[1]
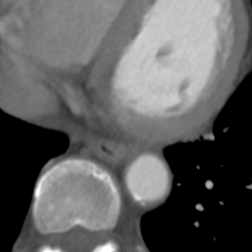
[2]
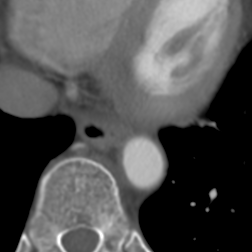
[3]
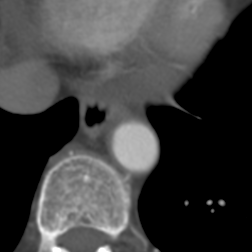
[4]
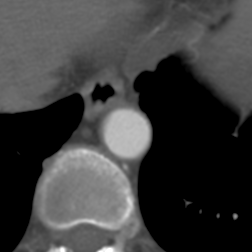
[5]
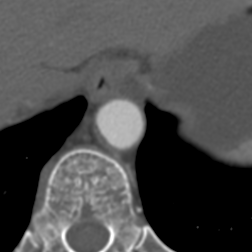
Axial CT angiogram series of the aorta from top to bottom.
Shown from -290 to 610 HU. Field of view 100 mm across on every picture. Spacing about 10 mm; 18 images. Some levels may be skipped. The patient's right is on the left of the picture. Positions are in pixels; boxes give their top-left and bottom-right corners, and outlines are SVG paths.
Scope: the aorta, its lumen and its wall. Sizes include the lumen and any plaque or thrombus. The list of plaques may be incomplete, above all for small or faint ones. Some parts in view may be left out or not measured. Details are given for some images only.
Image 1. Aorta x1=126 y1=153 x2=167 y2=203: no aneurysm, dissection or stenosis, 20 x 17 mm. Wall calcification: (x=137, y=197), along the right posterior wall.
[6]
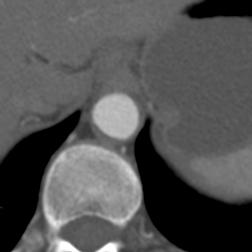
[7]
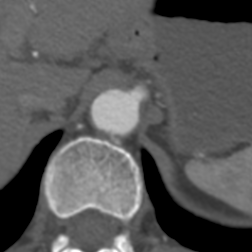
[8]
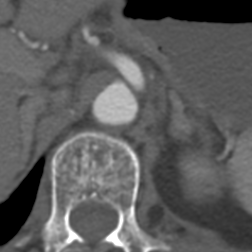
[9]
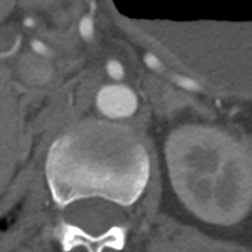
Image 8. Aorta x1=92 y1=84 x2=137 y2=123: no aneurysm, dissection or stenosis, measuring 18 by 16 mm.
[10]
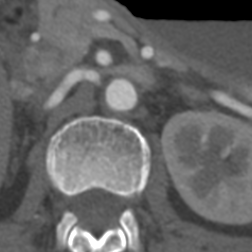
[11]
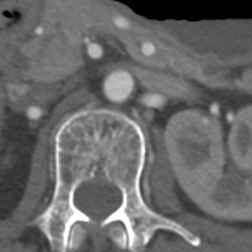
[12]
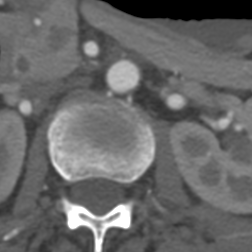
Image 11. Abdominal aorta x1=104 y1=70 x2=133 y2=101: single lumen, without aneurysm or stenosis, 13 x 12 mm.
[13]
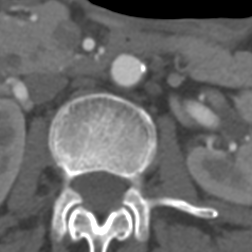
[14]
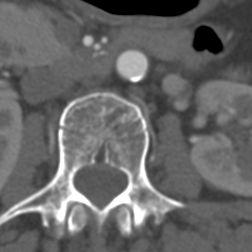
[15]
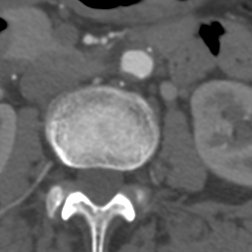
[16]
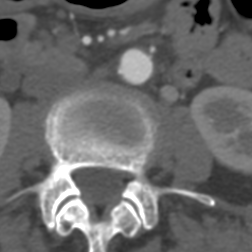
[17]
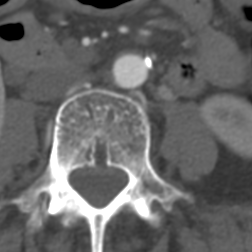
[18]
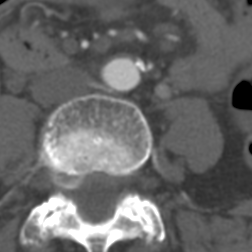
Image 17. Abdominal aorta x1=112 y1=53 x2=152 y2=88: not aneurysmal, dissected or narrowed, measuring 16 by 14 mm. Wall calcification: (x=148, y=61), along the left anterior wall.
Summary:
No aneurysm, dissection or stenosis on these images. Atherosclerosis, with aortic wall calcification.